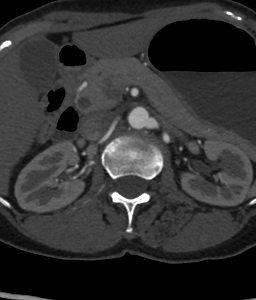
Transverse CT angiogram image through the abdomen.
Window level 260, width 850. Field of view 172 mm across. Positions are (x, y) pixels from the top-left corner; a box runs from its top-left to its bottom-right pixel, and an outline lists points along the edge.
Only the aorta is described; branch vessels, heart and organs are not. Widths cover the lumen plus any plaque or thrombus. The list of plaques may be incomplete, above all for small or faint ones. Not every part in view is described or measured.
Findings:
Abdominal aorta (129, 107)-(153, 130): single lumen, without aneurysm or stenosis, 17 x 15 mm.
Summary:
No aneurysm, dissection or stenosis here.